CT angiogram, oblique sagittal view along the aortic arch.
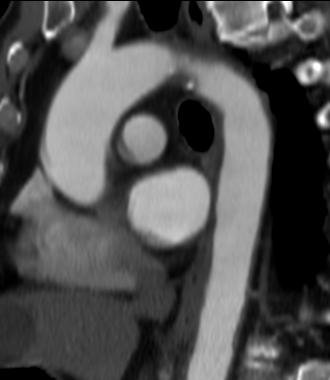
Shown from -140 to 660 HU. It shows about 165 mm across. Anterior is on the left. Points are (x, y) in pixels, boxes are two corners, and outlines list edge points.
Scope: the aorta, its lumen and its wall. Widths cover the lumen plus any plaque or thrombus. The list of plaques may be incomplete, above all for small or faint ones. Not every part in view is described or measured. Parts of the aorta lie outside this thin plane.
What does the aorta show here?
Aorta from the ascending part to the descending thoracic part outline (142, 38) (220, 53) (255, 80) (269, 107) (269, 184) (227, 379) (181, 379) (200, 323) (225, 156) (221, 120) (211, 106) (177, 81) (161, 81) (142, 94) (116, 120) (104, 153) (104, 187) (87, 204) (52, 184) (41, 158) (49, 110) (73, 58) (89, 45): wider than usual in the arch, greatest width here about 35 mm. Non-calcified wall material: outline (178, 65) (183, 65) (192, 75) (186, 76) (182, 84) (177, 81) (165, 81) (164, 78) (173, 73); outline (195, 332) (197, 338) (189, 360) (186, 379) (181, 379) (184, 360); outline (142, 38) (173, 40) (186, 48) (220, 53) (238, 63) (262, 91) (269, 115) (263, 111) (252, 85) (230, 67) (220, 62) (209, 64) (189, 61) (185, 56) (179, 58) (166, 46) (153, 41) (143, 42).